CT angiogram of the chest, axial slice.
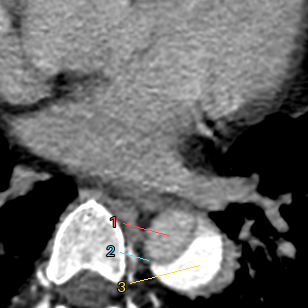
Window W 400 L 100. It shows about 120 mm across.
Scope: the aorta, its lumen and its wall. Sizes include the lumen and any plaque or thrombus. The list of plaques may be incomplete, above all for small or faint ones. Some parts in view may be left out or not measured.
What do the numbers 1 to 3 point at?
1. True lumen of the descending thoracic aorta.
2. Non-calcified plaque or thrombus in the descending thoracic aorta.
3. False lumen of the descending thoracic aorta.
Dissection of the descending thoracic aorta.